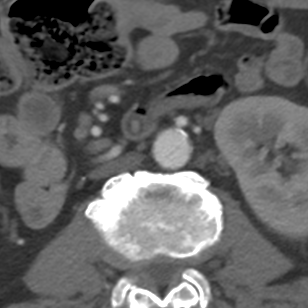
Axial CT angiography image of the abdomen.
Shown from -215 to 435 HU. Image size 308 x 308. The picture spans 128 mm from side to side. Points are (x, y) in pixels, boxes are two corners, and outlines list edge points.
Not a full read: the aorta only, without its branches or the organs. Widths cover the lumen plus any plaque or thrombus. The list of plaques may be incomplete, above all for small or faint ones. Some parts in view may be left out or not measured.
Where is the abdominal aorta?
(154, 129)-(192, 168).
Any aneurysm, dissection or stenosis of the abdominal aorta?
Single lumen, without aneurysm or stenosis.
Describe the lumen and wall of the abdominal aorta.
Contrast-filled lumen: about 230 HU. Wall calcification: (183, 133), along the left anterior wall.
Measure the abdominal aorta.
About 16 mm across.